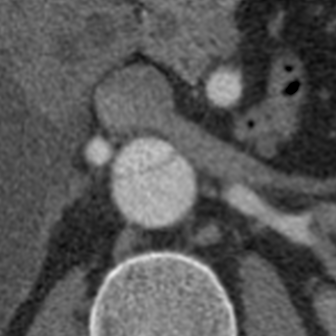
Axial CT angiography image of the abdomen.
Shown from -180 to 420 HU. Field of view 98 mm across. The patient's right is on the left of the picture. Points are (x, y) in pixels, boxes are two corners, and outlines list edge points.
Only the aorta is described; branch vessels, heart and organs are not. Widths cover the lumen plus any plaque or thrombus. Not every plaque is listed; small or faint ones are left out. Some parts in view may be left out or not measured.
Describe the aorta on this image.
Abdominal aorta (116, 140)-(192, 224): dissection, 26 x 23 mm. True lumen: outline (135, 140) (160, 140) (172, 150) (164, 160) (144, 169) (116, 173) (118, 157), along the anterior wall. False lumen: outline (179, 157) (190, 168) (190, 203) (167, 224) (132, 219) (118, 203) (116, 182) (160, 170), along the posterior wall, near 220 HU.